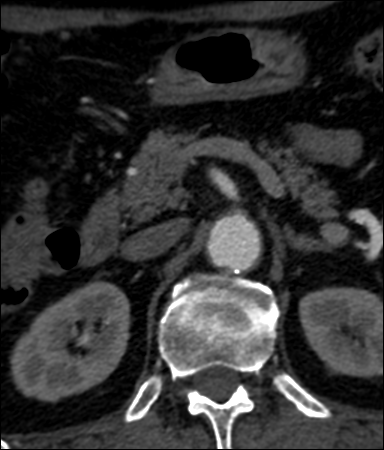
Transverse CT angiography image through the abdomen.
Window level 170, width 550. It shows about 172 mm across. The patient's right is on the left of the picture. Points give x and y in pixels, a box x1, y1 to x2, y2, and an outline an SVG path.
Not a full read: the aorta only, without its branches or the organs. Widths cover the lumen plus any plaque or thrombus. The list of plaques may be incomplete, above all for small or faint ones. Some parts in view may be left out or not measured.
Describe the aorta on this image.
[{"segment": "abdominal aorta", "location": "x1=209 y1=215 x2=263 y2=272", "finding": "no aneurysm, dissection or stenosis", "size": "diameter about 25 mm"}]